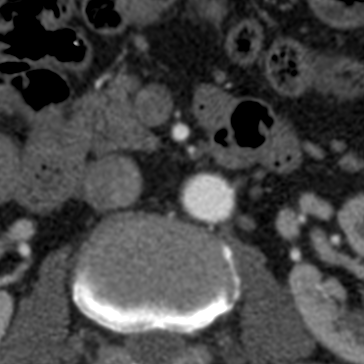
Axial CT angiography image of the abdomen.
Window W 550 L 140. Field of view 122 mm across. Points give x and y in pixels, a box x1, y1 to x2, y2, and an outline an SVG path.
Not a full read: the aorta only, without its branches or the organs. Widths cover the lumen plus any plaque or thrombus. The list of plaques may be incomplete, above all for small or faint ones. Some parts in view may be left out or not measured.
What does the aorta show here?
Abdominal aorta outline M198 175L219 177L234 192L232 212L223 223H206L185 206V190Z: single lumen, without aneurysm or stenosis, 18 x 15 mm.